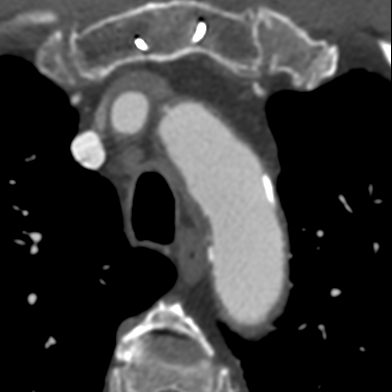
Transverse CT angiography image through the upper chest.
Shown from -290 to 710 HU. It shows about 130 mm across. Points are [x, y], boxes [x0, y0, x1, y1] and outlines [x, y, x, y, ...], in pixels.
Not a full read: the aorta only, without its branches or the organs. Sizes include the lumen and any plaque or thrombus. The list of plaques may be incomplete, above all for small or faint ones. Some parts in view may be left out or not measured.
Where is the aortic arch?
Outline [178, 105, 199, 105, 217, 119, 256, 158, 274, 186, 282, 277, 278, 295, 255, 320, 239, 320, 216, 287, 208, 259, 214, 241, 212, 222, 202, 215, 200, 202, 162, 136, 164, 111].
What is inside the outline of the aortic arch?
Lumen: about 410 HU. Wall calcification: [211, 256]; [268, 187].
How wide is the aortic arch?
Cut lengthwise, about 24 mm wide.
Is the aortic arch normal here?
Not aneurysmal, dissected or narrowed.